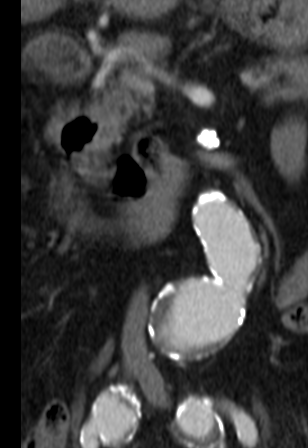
Coronal CT angiogram reformat of the abdominal aorta.
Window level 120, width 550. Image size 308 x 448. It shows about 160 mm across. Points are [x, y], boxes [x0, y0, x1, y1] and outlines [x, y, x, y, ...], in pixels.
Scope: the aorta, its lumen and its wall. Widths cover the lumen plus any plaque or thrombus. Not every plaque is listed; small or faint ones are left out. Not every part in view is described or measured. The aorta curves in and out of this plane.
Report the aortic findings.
Abdominal aorta outline [208, 191, 223, 194, 230, 204, 236, 204, 239, 207, 251, 230, 251, 236, 259, 245, 260, 263, 257, 260, 254, 267, 247, 267, 246, 270, 218, 270, 217, 267, 209, 265, 206, 249, 193, 224, 193, 206, 200, 195]: wider than usual, up to about 26 mm wide on this picture. Wall calcification: [198, 232]; [204, 198].
Abdominal aorta outline [257, 261, 259, 264, 262, 262, 258, 268, 260, 272, 247, 278, 251, 281, 244, 296, 242, 322, 214, 350, 216, 354, 194, 361, 173, 361, 156, 344, 148, 324, 155, 310, 151, 308, 152, 302, 166, 283, 211, 273, 211, 268, 246, 271, 254, 268]: aneurysmal dilatation, up to about 40 mm wide on this picture. Patent lumen: outline [248, 268, 252, 270, 245, 283, 244, 302, 233, 322, 236, 327, 226, 339, 182, 352, 166, 343, 160, 331, 169, 320, 181, 283, 202, 278, 219, 288, 224, 282, 223, 271], near 240 HU. Non-calcified plaque or thrombus: [160, 315]; [176, 283]; [190, 355]. Wall calcification: [151, 331]; [169, 287]; [175, 356]; [218, 280]; [240, 320].